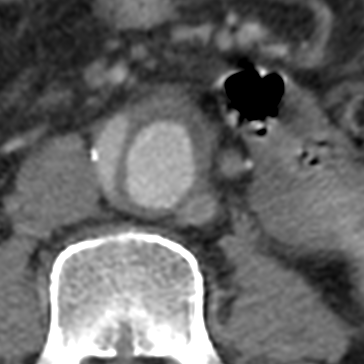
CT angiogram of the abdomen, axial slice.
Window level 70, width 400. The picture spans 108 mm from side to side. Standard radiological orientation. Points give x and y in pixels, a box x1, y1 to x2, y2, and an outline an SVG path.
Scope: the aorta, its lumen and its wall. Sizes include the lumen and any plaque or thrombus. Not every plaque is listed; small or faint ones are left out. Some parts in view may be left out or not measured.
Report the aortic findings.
Abdominal aorta x1=93 y1=107 x2=203 y2=209: dissected, with a true and a false lumen, diameter about 31 mm. True lumen: outline M114 118H123L126 128L120 154L115 159L113 190L108 191L98 179V152L94 147Z, on the right side, about 130 HU. False lumen: outline M155 122L182 125L189 137L194 179L173 207L139 205L129 199L125 188L127 150Z, on the left posterior side, near 140 HU. Non-calcified plaque or thrombus: outline M157 107L182 111L194 123L203 144V159L198 165L192 161L190 136L182 124L155 121L132 144L126 142L136 119Z, along the left anterior wall.